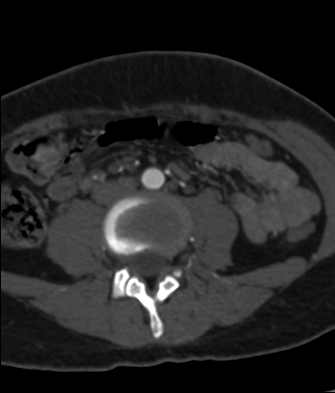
CT angiogram of the abdomen, axial slice.
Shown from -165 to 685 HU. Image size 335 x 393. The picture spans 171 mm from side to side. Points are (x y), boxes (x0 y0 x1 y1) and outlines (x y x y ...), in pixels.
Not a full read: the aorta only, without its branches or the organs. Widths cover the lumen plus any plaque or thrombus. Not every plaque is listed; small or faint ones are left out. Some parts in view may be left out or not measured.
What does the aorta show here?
[{"segment": "abdominal aorta", "location": "outline (148 169 156 169 163 175 163 182 157 188 148 188 143 182 143 174)", "finding": "unremarkable", "size": "11 x 10 mm"}]